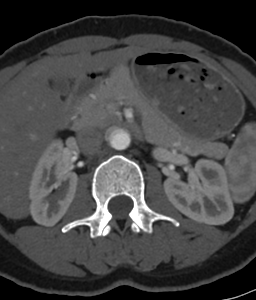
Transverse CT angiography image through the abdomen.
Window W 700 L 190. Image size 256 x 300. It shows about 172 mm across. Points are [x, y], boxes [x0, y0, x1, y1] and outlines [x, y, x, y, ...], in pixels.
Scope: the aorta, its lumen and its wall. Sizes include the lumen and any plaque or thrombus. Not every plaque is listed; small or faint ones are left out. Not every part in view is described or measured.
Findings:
Abdominal aorta [104, 127, 129, 149]: no aneurysm, dissection or stenosis, about 14 mm wide, cut at a slant. Contrast-filled lumen: [119, 139], near 340 HU.
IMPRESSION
No aneurysm, dissection or stenosis here.